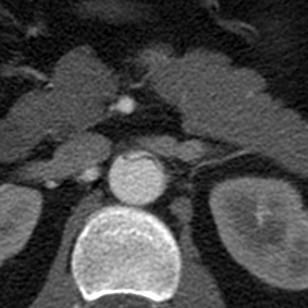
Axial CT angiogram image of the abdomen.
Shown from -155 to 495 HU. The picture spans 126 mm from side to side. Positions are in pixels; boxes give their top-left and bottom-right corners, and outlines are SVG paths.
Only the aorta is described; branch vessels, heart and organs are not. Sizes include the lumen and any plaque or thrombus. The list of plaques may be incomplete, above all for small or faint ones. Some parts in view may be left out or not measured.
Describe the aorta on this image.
Abdominal aorta x1=108 y1=151 x2=165 y2=204: dissected, with a true and a false lumen, about 22 mm across. True lumen: outline M133 151H145L146 154L140 160H128L126 156Z, on the anterior side. False lumen: (x=137, y=182), near 290 HU.